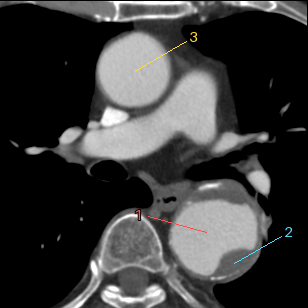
Transverse CT angiogram image through the chest.
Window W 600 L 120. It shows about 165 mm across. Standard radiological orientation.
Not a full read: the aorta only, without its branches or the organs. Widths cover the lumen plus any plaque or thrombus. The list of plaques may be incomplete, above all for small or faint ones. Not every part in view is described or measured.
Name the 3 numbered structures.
1. Patent lumen of the descending thoracic aorta.
2. Non-calcified plaque or thrombus in the descending thoracic aorta.
3. Patent lumen of the ascending aorta.
Borderline calibre of the ascending aorta. Aneurysm of the descending thoracic aorta. Calcified and non-calcified wall material.